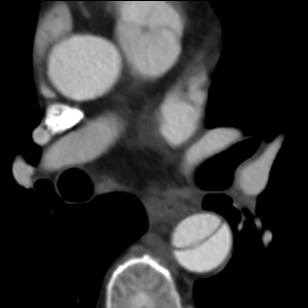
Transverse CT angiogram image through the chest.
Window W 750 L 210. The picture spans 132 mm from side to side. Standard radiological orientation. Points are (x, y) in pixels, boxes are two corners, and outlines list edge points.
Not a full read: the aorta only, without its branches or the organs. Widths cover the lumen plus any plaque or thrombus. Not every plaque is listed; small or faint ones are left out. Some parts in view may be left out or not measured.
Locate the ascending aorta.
(50, 39)-(117, 99).
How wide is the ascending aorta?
About 28 mm across.
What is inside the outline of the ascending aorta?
Lumen: about 370 HU.
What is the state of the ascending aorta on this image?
No aneurysm, dissection or stenosis.
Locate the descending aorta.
(172, 213)-(231, 271).
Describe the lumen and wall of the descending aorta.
True lumen: outline (196, 213) (217, 216) (220, 220) (217, 229) (202, 242) (175, 249) (172, 246) (172, 232) (182, 219), on the right anterior side, near 400 HU. False lumen: outline (221, 221) (228, 226) (231, 246) (220, 265) (209, 271) (191, 271) (175, 260) (173, 250) (185, 249) (206, 241) (218, 229), on the left posterior side, near 420 HU.
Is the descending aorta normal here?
Dissection.
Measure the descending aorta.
Measuring 26 by 25 mm.
The ascending aorta is spared here and on the rest of the scan: Stanford type B.